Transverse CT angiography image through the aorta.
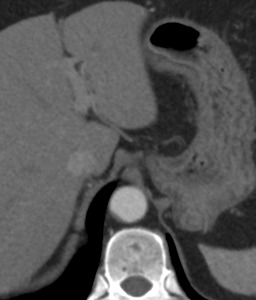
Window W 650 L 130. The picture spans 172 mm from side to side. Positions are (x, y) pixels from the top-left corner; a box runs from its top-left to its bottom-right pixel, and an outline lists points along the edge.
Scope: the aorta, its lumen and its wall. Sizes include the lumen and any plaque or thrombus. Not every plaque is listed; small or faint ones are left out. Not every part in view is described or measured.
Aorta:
Aorta (110, 187)-(146, 221): not aneurysmal, dissected or narrowed, 24 x 23 mm.
IMPRESSION
No aneurysm, dissection or stenosis here.